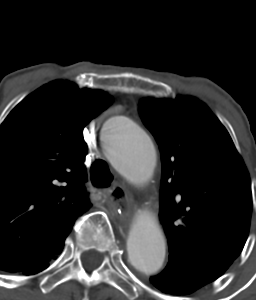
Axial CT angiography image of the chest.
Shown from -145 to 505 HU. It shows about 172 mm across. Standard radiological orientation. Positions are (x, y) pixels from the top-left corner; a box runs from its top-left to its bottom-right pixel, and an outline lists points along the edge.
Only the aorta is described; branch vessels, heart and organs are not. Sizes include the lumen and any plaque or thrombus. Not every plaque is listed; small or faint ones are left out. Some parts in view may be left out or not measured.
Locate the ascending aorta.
(102, 121)-(154, 183).
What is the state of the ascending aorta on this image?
Not aneurysmal, dissected or narrowed.
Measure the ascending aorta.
Short axis about 30 mm (oblique cut).
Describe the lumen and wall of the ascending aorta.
Lumen: about 280 HU.
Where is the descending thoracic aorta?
(127, 211)-(166, 273).
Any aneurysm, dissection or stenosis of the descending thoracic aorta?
No aneurysm, dissection or stenosis.
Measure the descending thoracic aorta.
Short axis about 26 mm (oblique cut).
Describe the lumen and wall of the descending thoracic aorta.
Lumen: about 280 HU.